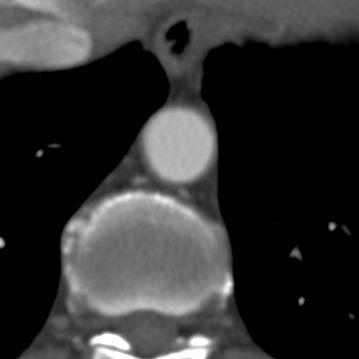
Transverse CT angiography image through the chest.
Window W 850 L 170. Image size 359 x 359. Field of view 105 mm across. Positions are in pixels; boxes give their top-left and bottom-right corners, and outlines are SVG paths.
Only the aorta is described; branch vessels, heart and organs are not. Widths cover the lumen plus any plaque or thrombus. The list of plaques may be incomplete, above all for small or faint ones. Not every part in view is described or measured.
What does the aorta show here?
Descending aorta x1=141 y1=109 x2=213 y2=182: not aneurysmal, dissected or narrowed, about 22 mm across.